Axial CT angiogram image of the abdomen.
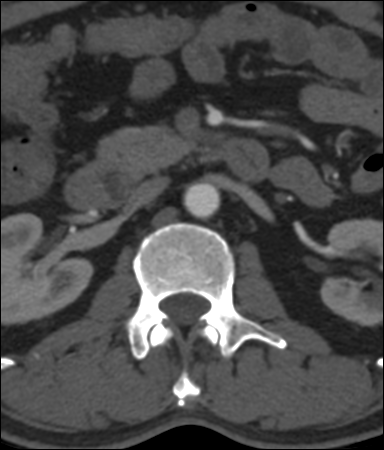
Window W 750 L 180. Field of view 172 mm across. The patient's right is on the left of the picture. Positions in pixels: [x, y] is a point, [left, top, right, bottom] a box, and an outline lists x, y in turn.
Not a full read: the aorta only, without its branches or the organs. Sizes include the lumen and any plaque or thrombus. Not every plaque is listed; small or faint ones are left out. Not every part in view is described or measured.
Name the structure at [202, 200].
Lumen of the abdominal aorta.
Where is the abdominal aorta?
[186, 185, 218, 215].
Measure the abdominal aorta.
Diameter about 14 mm.
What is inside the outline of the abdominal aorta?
Lumen: about 290 HU.
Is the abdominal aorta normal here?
Unremarkable.